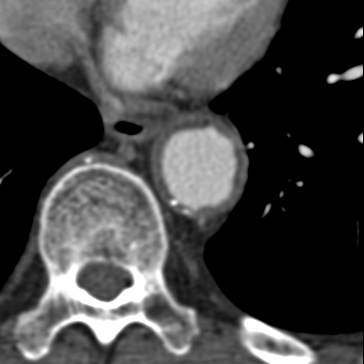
CT angiography of the chest, axial slice.
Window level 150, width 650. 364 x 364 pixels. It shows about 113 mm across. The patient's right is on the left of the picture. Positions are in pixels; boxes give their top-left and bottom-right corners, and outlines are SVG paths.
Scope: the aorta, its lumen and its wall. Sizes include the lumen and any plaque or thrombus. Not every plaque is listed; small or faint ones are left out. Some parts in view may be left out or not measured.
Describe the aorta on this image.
[{"segment": "descending aorta", "location": "x1=162 y1=130 x2=233 y2=211", "finding": "not aneurysmal, dissected or narrowed", "size": "26 x 22 mm"}]